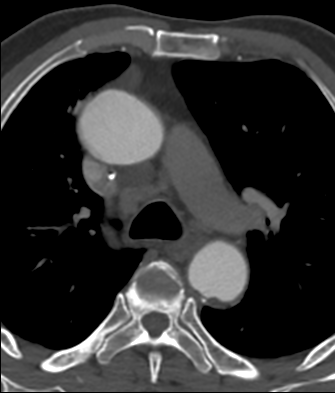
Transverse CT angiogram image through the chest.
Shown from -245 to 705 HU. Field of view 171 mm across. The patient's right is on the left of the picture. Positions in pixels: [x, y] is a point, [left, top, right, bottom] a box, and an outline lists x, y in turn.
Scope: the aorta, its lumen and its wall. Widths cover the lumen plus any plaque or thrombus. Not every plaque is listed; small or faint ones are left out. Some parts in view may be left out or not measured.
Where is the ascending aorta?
[80, 90, 161, 164].
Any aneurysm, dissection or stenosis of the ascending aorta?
Wider than usual; no dissection or stenosis.
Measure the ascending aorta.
Measuring 43 by 36 mm.
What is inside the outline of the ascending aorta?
Contrast-filled lumen: near 370 HU.
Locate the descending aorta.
[189, 242, 245, 304].
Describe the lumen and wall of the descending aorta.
Contrast-filled lumen: about 370 HU. Non-calcified wall material: outline [208, 297, 216, 297, 222, 303, 211, 304, 207, 300], on the posterior side.
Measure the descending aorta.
33 x 29 mm.
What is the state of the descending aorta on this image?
Mild dilatation; no dissection or stenosis.